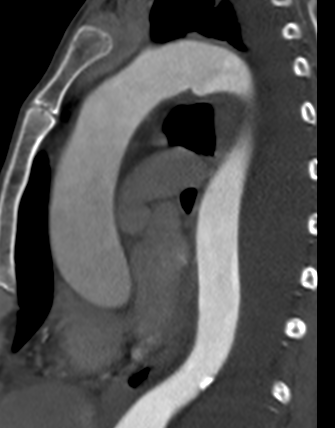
CT angiogram, oblique sagittal view along the aortic arch.
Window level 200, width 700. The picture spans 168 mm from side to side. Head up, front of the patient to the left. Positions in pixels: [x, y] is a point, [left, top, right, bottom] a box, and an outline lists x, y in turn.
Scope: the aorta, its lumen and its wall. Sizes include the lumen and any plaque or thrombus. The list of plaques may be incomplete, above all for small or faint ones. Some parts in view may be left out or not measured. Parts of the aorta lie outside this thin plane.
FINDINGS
Aorta from the ascending part to the arch outline [177, 41, 211, 43, 235, 53, 247, 66, 251, 89, 248, 97, 228, 90, 205, 95, 182, 90, 160, 100, 136, 126, 118, 164, 111, 199, 128, 287, 99, 305, 76, 290, 58, 264, 51, 225, 55, 179, 84, 101, 145, 51, 176, 46]: single lumen, without aneurysm or stenosis, greatest width here about 32 mm.
Aorta from the descending thoracic part to the diaphragm outline [244, 136, 245, 140, 248, 136, 248, 164, 244, 170, 237, 217, 238, 308, 228, 352, 211, 382, 178, 405, 164, 425, 117, 427, 141, 398, 180, 370, 196, 344, 199, 321, 196, 226, 199, 208, 210, 179]: not aneurysmal, dissected or narrowed, greatest width here about 20 mm. Wall calcification: [208, 380].
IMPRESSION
No aneurysm, dissection or stenosis here. Atherosclerosis, with calcified plaque.